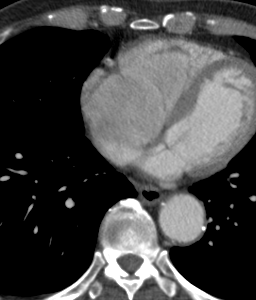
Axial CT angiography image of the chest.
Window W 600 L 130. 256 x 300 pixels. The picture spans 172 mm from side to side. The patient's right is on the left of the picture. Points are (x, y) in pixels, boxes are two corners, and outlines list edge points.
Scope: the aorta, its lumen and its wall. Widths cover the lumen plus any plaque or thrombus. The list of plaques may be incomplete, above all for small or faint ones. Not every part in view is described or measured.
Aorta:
Descending aorta outline (180, 195) (190, 196) (202, 209) (203, 228) (193, 239) (187, 241) (173, 241) (165, 233) (160, 223) (162, 204) (168, 202) (174, 196): wider than usual, diameter about 31 mm. Patent lumen: near 250 HU. Wall calcification: (203, 228), on the left side.
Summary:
Mild dilatation of the descending aorta. Aortic wall calcification.